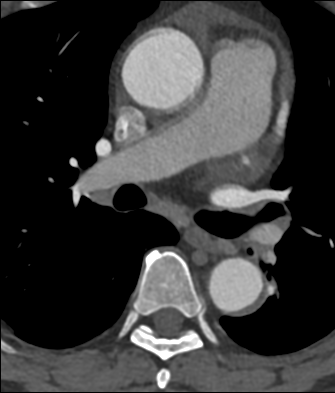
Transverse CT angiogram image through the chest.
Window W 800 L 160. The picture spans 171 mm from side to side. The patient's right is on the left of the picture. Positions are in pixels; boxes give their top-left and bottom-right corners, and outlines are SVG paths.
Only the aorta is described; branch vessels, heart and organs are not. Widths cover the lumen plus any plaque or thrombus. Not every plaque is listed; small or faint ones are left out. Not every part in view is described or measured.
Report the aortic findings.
[{"segment": "ascending aorta", "location": "x1=123 y1=29 x2=202 y2=106", "finding": "mild dilatation", "size": "measuring 42 by 37 mm"},
{"segment": "descending aorta", "location": "x1=211 y1=259 x2=266 y2=313", "finding": "not aneurysmal, dissected or narrowed", "size": "about 28 mm across", "non-calcified wall material": "(x=256, y=303), along the left posterior wall, about 50 HU"}]